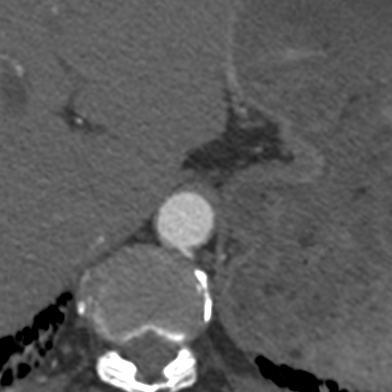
Transverse CT angiogram image through the aorta.
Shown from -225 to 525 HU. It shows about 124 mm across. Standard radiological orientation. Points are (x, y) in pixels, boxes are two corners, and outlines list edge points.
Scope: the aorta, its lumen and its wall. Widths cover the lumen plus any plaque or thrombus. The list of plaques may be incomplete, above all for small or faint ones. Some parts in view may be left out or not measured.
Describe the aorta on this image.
Aorta outline (180, 194) (195, 194) (210, 207) (210, 229) (197, 244) (190, 246) (174, 246) (158, 230) (160, 209): no aneurysm, dissection or stenosis, diameter about 17 mm.